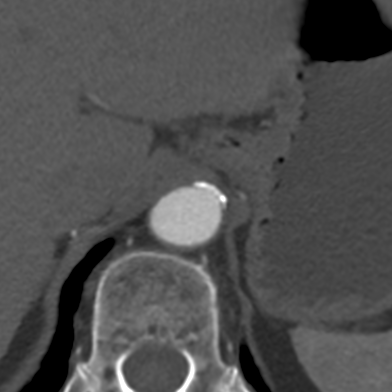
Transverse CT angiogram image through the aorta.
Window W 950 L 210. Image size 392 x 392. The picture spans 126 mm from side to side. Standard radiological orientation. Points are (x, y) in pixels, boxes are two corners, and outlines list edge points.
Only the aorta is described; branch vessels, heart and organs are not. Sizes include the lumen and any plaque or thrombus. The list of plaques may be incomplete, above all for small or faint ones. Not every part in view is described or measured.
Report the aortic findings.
[{"segment": "aorta", "location": "outline (192, 187) (200, 187) (219, 200) (219, 221) (213, 232) (202, 240) (166, 240) (154, 228) (154, 210) (171, 193)", "finding": "not aneurysmal, dissected or narrowed", "size": "short axis about 18 mm (oblique cut)"}]